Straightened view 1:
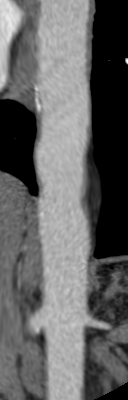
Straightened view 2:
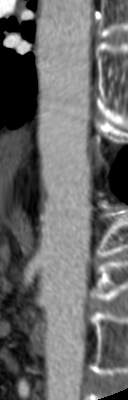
Straightened (curved planar) CT angiogram reformats of the aorta in two planes at right angles.
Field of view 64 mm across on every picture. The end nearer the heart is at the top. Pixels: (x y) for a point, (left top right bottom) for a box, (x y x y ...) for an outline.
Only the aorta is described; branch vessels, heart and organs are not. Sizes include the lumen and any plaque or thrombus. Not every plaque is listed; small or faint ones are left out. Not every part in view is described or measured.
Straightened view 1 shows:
Aorta from the descending thoracic part to the abdominal part (34 0 95 399): not aneurysmal, dissected or narrowed, greatest width here about 28 mm. Non-calcified plaque or thrombus: outline (36 174 43 185 37 205 34 203); outline (86 147 90 151 88 156 93 179 89 229 86 227 87 222 80 204 83 183 82 161); outline (89 2 92 3 95 14 91 18 94 36 90 38 93 43 91 47 93 52 89 61 92 75 87 81 85 23 88 19).
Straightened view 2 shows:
Aorta from the descending thoracic part to the abdominal part (33 0 95 399): no aneurysm, dissection or stenosis, greatest width here about 29 mm. Non-calcified plaque or thrombus: (42 196); (92 192).
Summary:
No aneurysm, dissection or stenosis here. Atherosclerosis, with non-calcified plaque or thrombus.